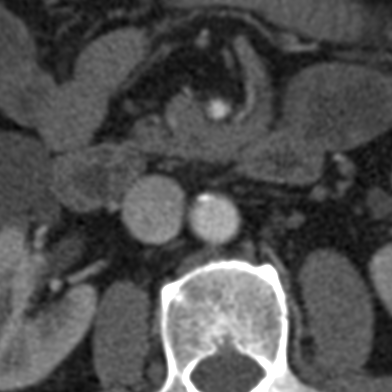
Axial CT angiogram image of the abdomen.
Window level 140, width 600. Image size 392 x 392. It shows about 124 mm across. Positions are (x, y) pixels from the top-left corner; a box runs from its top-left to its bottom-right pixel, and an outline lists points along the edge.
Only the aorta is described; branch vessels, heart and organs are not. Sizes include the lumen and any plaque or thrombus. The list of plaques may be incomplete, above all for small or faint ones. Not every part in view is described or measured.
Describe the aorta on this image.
Abdominal aorta outline (201, 194) (225, 198) (234, 208) (238, 226) (227, 239) (209, 241) (194, 228) (194, 201): single lumen, without aneurysm or stenosis, measuring 16 by 14 mm. Wall calcification: (205, 198), along the right anterior wall.